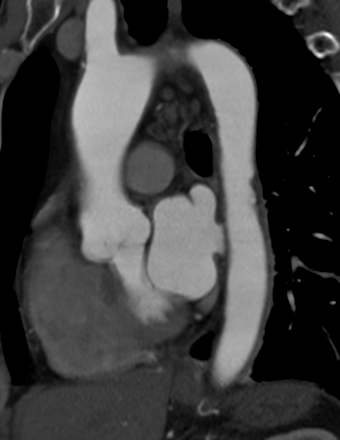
Oblique sagittal (candy-cane) CT angiography reformat of the thoracic aorta.
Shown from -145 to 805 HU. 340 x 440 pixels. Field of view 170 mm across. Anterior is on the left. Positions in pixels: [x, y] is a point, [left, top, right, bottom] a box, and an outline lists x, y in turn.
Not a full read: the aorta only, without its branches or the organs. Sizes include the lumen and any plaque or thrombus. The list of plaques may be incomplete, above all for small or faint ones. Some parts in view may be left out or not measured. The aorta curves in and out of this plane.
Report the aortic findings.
Ascending aorta [69, 35, 155, 212]: slightly wide (borderline), with no dissection or stenosis, greatest width here about 35 mm. Non-calcified wall material: [122, 52].
Aorta from the arch to the descending thoracic part outline [185, 38, 211, 38, 228, 43, 249, 65, 254, 84, 252, 151, 257, 167, 254, 191, 260, 207, 268, 299, 257, 346, 226, 384, 217, 379, 214, 367, 229, 274, 226, 201, 218, 164, 220, 141, 214, 106, 202, 75, 187, 59, 187, 51, 173, 46, 183, 43]: single lumen, without aneurysm or stenosis, greatest width here about 23 mm. Non-calcified wall material: [187, 42]; [258, 210].